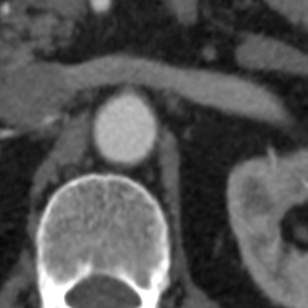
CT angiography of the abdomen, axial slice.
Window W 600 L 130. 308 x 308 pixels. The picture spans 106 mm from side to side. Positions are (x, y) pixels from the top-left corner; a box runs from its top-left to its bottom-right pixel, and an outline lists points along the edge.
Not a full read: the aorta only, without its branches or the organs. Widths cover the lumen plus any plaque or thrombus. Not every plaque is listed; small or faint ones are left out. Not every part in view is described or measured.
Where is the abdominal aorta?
(98, 97)-(152, 159).
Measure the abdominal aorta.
22 x 19 mm.
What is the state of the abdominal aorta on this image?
Not aneurysmal, dissected or narrowed.
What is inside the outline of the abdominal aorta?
Lumen: near 250 HU.